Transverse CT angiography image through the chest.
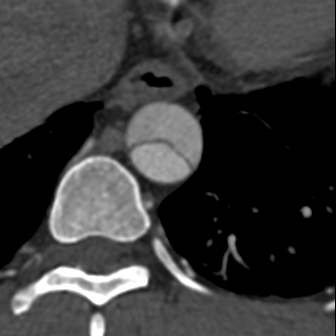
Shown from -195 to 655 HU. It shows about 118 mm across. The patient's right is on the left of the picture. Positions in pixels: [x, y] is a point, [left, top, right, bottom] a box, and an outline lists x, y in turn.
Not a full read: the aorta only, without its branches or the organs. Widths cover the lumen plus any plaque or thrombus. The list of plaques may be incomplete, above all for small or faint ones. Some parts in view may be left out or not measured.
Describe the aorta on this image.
Descending aorta outline [150, 104, 179, 106, 198, 125, 198, 160, 179, 179, 152, 179, 131, 157, 129, 127, 136, 114]: dissection, with two lumens, about 27 mm across. True lumen: [160, 162], on the posterior side, about 330 HU. False lumen: [166, 123], along the anterior wall, near 270 HU.